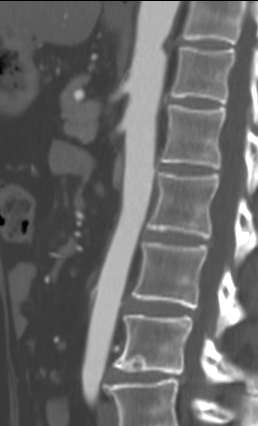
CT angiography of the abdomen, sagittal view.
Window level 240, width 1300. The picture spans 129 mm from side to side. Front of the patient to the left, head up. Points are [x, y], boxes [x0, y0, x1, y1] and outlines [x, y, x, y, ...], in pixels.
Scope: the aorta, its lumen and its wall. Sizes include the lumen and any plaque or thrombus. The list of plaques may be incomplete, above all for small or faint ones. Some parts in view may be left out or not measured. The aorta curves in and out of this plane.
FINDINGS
Aorta from the diaphragm to the abdominal part outline [141, 1, 180, 1, 172, 20, 171, 48, 165, 61, 157, 106, 155, 173, 145, 219, 126, 274, 104, 371, 99, 382, 85, 382, 83, 366, 95, 288, 122, 209, 125, 133, 119, 126, 129, 101, 122, 85, 133, 59]: no aneurysm, dissection or stenosis, up to about 18 mm wide on this picture. Non-calcified plaque or thrombus: outline [168, 35, 172, 39, 167, 55, 162, 46], about 40 HU.
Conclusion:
No aneurysm, dissection or stenosis here. Atherosclerosis, with non-calcified plaque or thrombus.